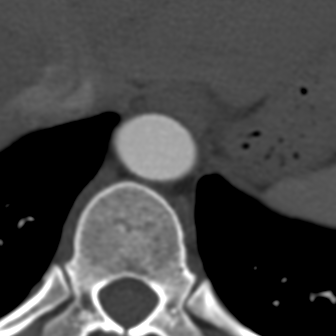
CT angiography of the aorta, axial slice.
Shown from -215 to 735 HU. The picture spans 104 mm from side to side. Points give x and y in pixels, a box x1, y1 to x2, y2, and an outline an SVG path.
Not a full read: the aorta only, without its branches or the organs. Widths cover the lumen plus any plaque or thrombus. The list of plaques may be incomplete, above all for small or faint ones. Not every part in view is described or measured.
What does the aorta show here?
Aorta: x1=117 y1=114 x2=194 y2=180
- finding: not aneurysmal, dissected or narrowed
- size: measuring 25 by 20 mm